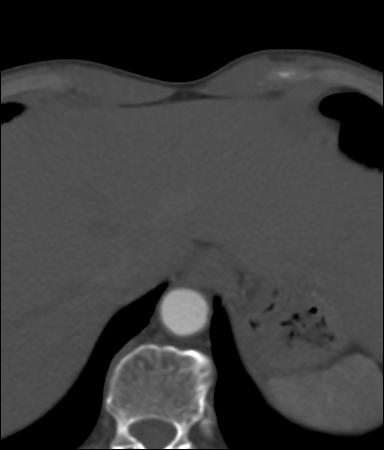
Transverse CT angiography image through the aorta.
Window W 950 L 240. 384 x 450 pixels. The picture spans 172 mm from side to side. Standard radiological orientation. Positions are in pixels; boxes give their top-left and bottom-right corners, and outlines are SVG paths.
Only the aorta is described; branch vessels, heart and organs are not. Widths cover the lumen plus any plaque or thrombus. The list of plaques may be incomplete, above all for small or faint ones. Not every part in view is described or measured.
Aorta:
Aorta outline M173 291H191L204 301V322L190 333L174 332L164 322L162 305L165 297Z: not aneurysmal, dissected or narrowed, diameter about 20 mm. Contrast-filled lumen: near 380 HU.
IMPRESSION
No aneurysm, dissection or stenosis here.